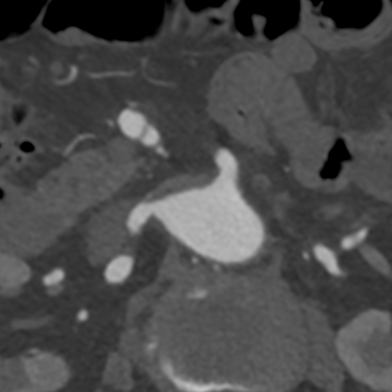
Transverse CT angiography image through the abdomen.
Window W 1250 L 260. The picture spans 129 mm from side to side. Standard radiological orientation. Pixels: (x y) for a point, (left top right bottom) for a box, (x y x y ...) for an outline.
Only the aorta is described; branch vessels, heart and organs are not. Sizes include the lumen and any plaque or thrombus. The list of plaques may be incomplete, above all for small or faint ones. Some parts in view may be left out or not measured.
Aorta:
Abdominal aorta outline (209 184 234 184 260 219 262 242 250 258 221 262 202 256 176 238 157 217 157 203 162 198): not aneurysmal, dissected or narrowed, about 24 mm wide, cut at a slant. Patent lumen: about 490 HU.
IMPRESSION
No aneurysm, dissection or stenosis here.